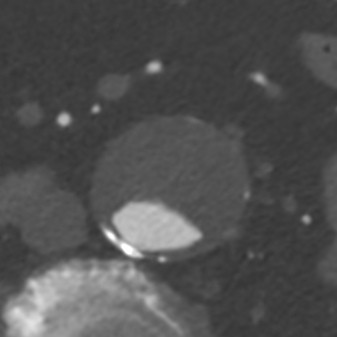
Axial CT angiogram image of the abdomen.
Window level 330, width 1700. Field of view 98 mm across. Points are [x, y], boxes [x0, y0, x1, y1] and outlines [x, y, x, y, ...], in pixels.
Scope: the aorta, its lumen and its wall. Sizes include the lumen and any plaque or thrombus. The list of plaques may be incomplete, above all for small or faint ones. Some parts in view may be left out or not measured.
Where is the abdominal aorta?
[96, 114, 240, 258].
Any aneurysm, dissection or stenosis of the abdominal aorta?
Aneurysmal dilatation.
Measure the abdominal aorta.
About 42 mm across.
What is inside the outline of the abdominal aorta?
Lumen: [152, 226], on the posterior side, near 690 HU. Non-calcified wall material: [183, 165], about 40 HU. Calcified plaque: [126, 248], on the right posterior side.